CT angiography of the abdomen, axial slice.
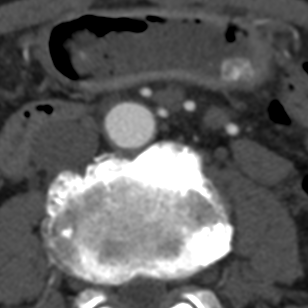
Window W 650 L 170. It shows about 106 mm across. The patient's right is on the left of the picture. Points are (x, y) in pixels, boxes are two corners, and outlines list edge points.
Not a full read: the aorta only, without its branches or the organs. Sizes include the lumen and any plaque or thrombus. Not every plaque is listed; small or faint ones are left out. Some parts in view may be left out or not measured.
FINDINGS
Abdominal aorta (107, 105)-(153, 147): not aneurysmal, dissected or narrowed, 16 x 15 mm. Lumen: about 300 HU.
Impression:
No aneurysm, dissection or stenosis here.